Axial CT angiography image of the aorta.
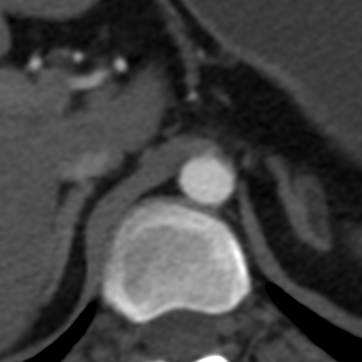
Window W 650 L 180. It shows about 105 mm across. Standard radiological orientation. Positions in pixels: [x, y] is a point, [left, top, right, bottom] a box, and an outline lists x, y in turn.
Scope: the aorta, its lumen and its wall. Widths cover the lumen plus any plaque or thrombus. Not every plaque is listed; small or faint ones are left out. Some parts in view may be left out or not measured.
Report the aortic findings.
Aorta [182, 158, 231, 203]: unremarkable, measuring 15 by 13 mm. Contrast-filled lumen: about 320 HU.